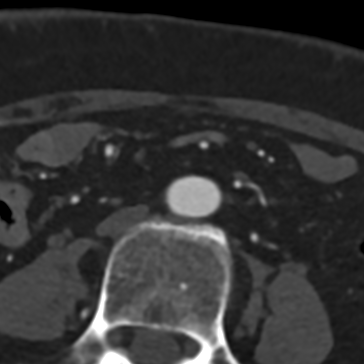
Axial CT angiogram image of the abdomen.
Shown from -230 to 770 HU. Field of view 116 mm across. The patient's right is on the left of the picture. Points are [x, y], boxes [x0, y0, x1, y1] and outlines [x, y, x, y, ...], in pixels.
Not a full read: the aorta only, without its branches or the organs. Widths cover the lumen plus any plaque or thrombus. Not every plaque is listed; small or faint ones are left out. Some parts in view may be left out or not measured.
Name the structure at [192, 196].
Contrast-filled lumen of the abdominal aorta.
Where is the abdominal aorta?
[168, 177, 218, 214].
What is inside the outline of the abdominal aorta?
Contrast-filled lumen: about 440 HU.
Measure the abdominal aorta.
Short axis about 12 mm (oblique cut).
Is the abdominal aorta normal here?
No aneurysm, dissection or stenosis.